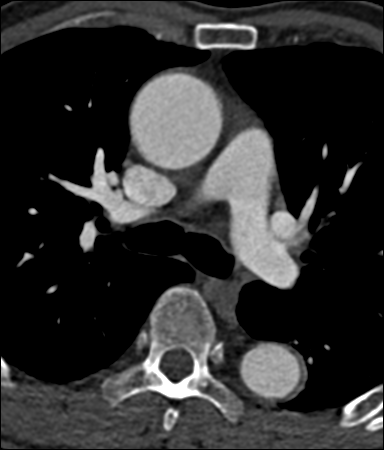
Axial CT angiogram image of the chest.
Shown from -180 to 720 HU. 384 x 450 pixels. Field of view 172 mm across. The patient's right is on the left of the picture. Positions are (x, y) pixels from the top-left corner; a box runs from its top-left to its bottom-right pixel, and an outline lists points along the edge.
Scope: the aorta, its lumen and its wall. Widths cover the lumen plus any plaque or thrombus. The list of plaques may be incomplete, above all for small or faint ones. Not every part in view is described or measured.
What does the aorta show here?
Ascending aorta: (131, 74)-(221, 167)
- finding: mild dilatation
- size: 43 x 40 mm
- contrast-filled lumen: near 400 HU
Descending aorta: (242, 345)-(299, 396)
- finding: no aneurysm, dissection or stenosis
- size: about 25 mm across
- contrast-filled lumen: near 390 HU